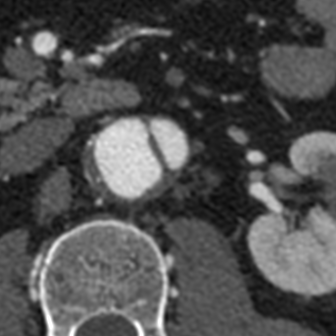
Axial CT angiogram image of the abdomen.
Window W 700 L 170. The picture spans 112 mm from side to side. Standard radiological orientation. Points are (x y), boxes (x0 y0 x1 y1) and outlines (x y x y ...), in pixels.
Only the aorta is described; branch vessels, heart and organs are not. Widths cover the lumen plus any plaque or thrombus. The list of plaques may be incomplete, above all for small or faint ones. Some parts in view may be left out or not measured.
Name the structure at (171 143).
True lumen of the abdominal aorta.
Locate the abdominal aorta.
Outline (120 118 169 120 185 134 187 142 185 163 179 169 166 171 151 189 135 199 116 195 97 178 97 166 91 154 93 139).
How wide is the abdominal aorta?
33 x 26 mm.
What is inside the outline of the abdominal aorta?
True lumen: outline (152 118 169 120 185 134 187 159 179 169 170 169 164 163 150 131), on the left side, near 360 HU. False lumen: outline (120 118 139 118 149 125 149 143 163 168 161 179 135 199 116 195 99 178 93 158 95 137), along the right wall, about 400 HU.
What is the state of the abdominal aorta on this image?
Dissection.